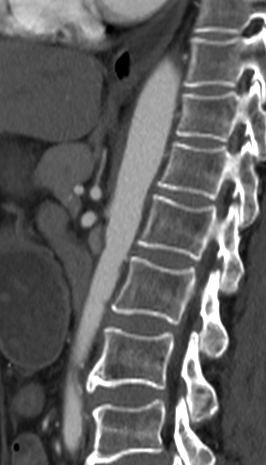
Sagittal CT angiography reformat of the abdominal aorta.
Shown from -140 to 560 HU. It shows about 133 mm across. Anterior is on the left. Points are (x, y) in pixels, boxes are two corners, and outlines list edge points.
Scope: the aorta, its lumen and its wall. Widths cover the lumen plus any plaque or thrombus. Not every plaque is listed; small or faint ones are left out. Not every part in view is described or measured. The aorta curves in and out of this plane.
FINDINGS
Aorta from the diaphragm to the abdominal part outline (164, 64) (170, 64) (177, 80) (162, 155) (143, 195) (134, 235) (119, 262) (113, 287) (102, 304) (99, 321) (83, 353) (77, 354) (86, 304) (107, 247) (110, 209) (116, 197) (135, 111) (148, 82): not aneurysmal, dissected or narrowed, up to about 18 mm wide on this picture.
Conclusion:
No aneurysm, dissection or stenosis here.